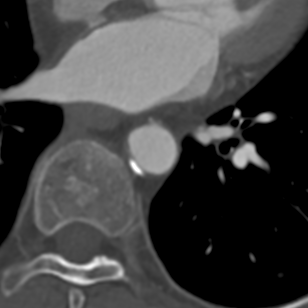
Transverse CT angiography image through the chest.
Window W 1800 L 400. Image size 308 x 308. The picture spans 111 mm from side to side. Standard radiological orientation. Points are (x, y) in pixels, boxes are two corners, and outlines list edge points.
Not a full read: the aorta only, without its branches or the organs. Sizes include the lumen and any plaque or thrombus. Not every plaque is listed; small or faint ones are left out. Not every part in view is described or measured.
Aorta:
Descending aorta (128, 118)-(177, 173): no aneurysm, dissection or stenosis, measuring 21 by 18 mm. Calcified plaque: (134, 166), along the right posterior wall.
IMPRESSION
No aneurysm, dissection or stenosis here. Atherosclerosis, with aortic wall calcification.